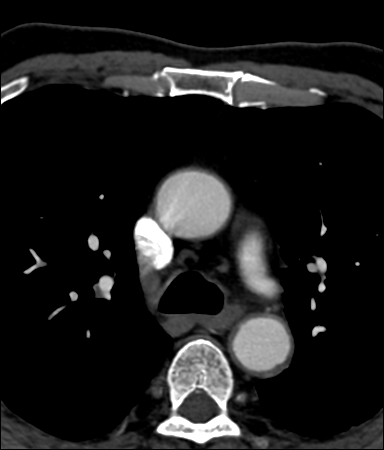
CT angiography of the chest, axial slice.
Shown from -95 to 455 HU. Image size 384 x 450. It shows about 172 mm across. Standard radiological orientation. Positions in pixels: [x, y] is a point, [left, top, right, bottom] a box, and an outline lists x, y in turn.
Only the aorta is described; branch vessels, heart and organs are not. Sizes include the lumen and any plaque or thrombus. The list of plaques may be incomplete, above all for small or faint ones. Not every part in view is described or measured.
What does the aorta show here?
Ascending aorta outline [181, 173, 211, 176, 228, 196, 227, 216, 209, 233, 185, 236, 159, 227, 159, 192, 171, 177]: no aneurysm, dissection or stenosis, measuring 33 by 29 mm.
Descending thoracic aorta outline [251, 309, 269, 309, 280, 314, 288, 322, 293, 333, 293, 351, 290, 359, 273, 374, 246, 374, 240, 371, 228, 356, 228, 329, 240, 314]: not aneurysmal, dissected or narrowed, about 30 mm across. Contrast-filled lumen: outline [257, 318, 275, 320, 282, 325, 287, 335, 288, 349, 284, 359, 266, 369, 249, 368, 237, 357, 234, 350, 234, 339, 242, 325], about 270 HU. Non-calcified plaque or thrombus: [245, 317], around most of the circumference.